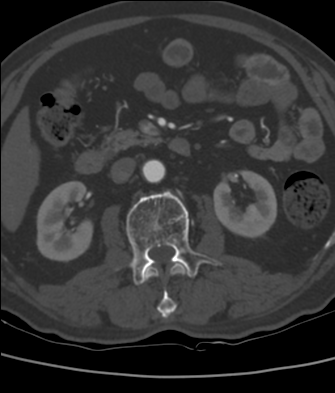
CT angiogram of the abdomen, axial slice.
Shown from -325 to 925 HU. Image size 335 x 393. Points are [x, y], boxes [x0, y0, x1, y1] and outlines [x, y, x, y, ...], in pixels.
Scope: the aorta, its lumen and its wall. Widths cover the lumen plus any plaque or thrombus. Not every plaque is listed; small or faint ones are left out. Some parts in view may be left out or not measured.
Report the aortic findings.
Abdominal aorta outline [151, 161, 158, 162, 163, 168, 163, 173, 157, 180, 150, 180, 144, 173, 144, 167]: single lumen, without aneurysm or stenosis.